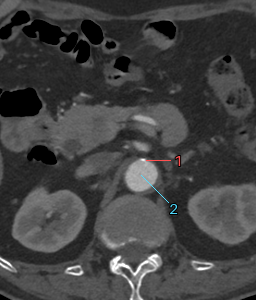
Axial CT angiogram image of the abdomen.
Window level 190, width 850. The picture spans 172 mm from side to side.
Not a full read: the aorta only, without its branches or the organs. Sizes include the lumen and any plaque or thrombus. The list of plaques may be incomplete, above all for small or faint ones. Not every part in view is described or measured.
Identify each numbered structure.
1. Wall calcification in the abdominal aorta.
2. Patent lumen of the abdominal aorta.
No aneurysm, dissection or stenosis here. Atherosclerosis, with calcified plaque and non-calcified plaque or thrombus.